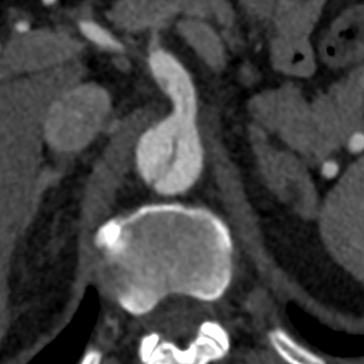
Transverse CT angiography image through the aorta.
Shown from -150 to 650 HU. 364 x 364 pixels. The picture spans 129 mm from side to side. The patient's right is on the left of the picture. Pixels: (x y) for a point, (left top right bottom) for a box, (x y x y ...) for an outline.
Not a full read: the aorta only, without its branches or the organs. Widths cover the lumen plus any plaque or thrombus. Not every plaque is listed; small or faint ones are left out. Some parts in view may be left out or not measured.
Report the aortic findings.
Aorta outline (170 114 187 114 195 120 203 149 203 165 197 179 183 193 162 194 141 177 136 164 136 146 138 139 155 122): dissected, with a true and a false lumen, 29 x 24 mm. True lumen: outline (171 114 187 114 195 122 159 177 148 183 141 177 136 164 138 139 155 122), along the right anterior wall, near 390 HU. False lumen: outline (193 127 197 129 203 149 203 165 197 179 183 193 159 193 153 184), on the left posterior side, about 400 HU.